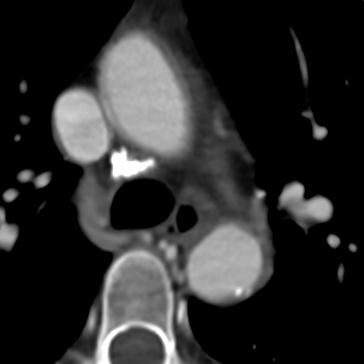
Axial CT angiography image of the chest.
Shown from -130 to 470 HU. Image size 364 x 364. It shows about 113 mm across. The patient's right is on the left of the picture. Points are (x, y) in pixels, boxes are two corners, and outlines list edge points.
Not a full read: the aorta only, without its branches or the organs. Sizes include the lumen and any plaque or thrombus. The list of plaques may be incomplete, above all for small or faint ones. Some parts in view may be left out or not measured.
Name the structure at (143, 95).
Contrast-filled lumen of the ascending aorta.
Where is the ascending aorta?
Outline (128, 37) (146, 39) (161, 54) (181, 91) (185, 102) (185, 137) (183, 145) (174, 152) (156, 152) (139, 144) (106, 115) (104, 61).
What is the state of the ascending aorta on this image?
No aneurysm, dissection or stenosis.
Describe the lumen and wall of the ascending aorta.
Contrast-filled lumen: about 280 HU.
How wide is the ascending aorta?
Short axis about 23 mm (oblique cut).
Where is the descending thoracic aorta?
Outline (221, 227) (237, 227) (245, 233) (256, 233) (263, 240) (260, 273) (247, 295) (206, 297) (190, 285) (188, 264) (192, 251).
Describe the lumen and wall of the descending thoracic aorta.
Contrast-filled lumen: near 270 HU.
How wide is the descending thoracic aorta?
25 x 21 mm.
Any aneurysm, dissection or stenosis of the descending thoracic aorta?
No aneurysm, dissection or stenosis.